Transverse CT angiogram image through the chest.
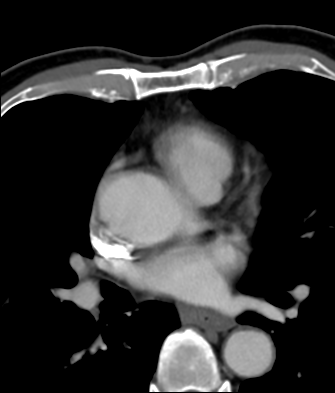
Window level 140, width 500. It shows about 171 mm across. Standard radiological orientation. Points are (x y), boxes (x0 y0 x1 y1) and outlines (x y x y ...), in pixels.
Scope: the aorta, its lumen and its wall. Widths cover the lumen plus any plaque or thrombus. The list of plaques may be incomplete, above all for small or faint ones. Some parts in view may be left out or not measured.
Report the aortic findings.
Proximal ascending aorta (101 174 172 243): borderline calibre; not dissected or narrowed, measuring 38 by 35 mm.
Descending aorta (221 328 277 379): not aneurysmal, dissected or narrowed, diameter about 27 mm. Patent lumen: outline (242 331 262 334 270 343 269 363 257 374 240 374 225 358 225 348 229 338), near 220 HU. Non-calcified plaque or thrombus: (245 330), on the anterior side; outline (266 334 277 345 277 358 273 366 265 374 262 374 261 372 271 359 271 343 265 336), along the left wall.